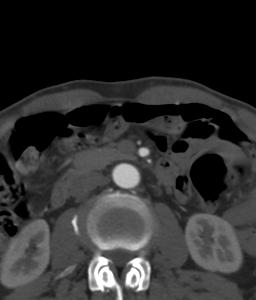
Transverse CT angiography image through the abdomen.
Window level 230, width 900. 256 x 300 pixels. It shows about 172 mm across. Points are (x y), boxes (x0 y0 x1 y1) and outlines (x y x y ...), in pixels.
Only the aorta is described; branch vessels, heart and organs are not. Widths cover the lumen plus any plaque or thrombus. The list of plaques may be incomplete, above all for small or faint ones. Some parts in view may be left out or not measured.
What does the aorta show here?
Abdominal aorta outline (120 164 129 164 137 170 139 180 133 187 122 187 114 181 113 170): not aneurysmal, dissected or narrowed, measuring 19 by 16 mm. Lumen: near 440 HU.